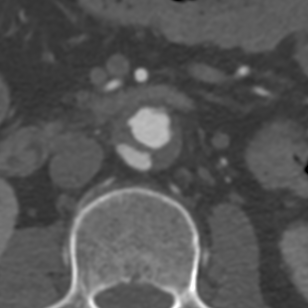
Axial CT angiogram image of the abdomen.
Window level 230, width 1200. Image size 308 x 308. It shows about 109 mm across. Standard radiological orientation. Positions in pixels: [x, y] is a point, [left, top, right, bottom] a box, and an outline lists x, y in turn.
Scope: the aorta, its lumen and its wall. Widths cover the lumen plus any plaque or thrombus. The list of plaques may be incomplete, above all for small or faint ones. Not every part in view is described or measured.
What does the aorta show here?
Abdominal aorta [114, 101, 180, 169]: dissection, with two lumens, measuring 24 by 24 mm. True lumen: [151, 127], about 480 HU. False lumen: outline [120, 116, 127, 121, 137, 143, 165, 151, 169, 161, 147, 169, 130, 165, 114, 143, 114, 125], along the right posterior wall, near 240 HU. Non-calcified plaque or thrombus: outline [138, 101, 143, 101, 144, 106, 126, 119, 122, 111], on the right anterior side; [154, 104], on the anterior side; outline [164, 107, 174, 113, 180, 125, 180, 144, 174, 155, 163, 150, 172, 138, 170, 117, 164, 112], on the left side.